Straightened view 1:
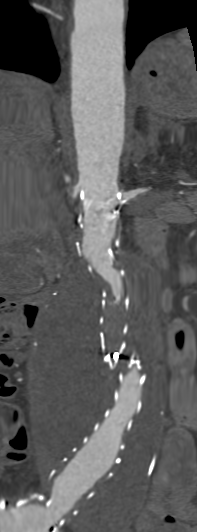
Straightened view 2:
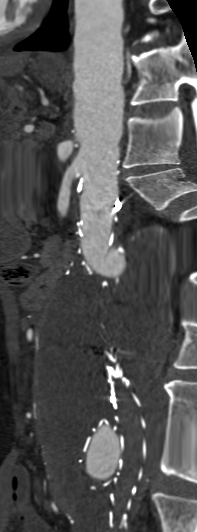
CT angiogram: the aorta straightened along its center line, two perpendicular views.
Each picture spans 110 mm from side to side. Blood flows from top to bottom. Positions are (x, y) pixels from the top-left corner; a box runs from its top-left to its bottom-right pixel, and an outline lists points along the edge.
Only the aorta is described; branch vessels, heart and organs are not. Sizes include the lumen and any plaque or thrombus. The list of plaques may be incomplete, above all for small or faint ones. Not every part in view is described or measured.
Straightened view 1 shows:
Aorta from the descending thoracic part to the abdominal part (71, 0)-(124, 251): wider than usual near the diaphragm, greatest width here about 30 mm.
Abdominal aorta (29, 246)-(167, 531): aneurysm, up to about 74 mm wide on this picture. Contrast-filled lumen: outline (132, 368) (137, 370) (136, 379) (141, 388) (137, 390) (141, 401) (135, 403) (131, 410) (131, 424) (122, 428) (117, 444) (119, 448) (113, 456) (114, 462) (68, 511) (55, 516) (48, 507) (55, 479) (85, 445) (98, 424) (104, 421) (104, 415) (115, 404) (124, 376). Non-calcified plaque or thrombus: (65, 359). Calcified plaque: (150, 469). A stent is in place; its struts show as bright spots around the lumen.
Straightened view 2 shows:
Aorta from the descending thoracic part to the abdominal part (70, 0)-(124, 256): not aneurysmal, dissected or narrowed, greatest width here about 28 mm.
Abdominal aorta (30, 225)-(175, 531): aneurysm, greatest width here about 72 mm. Contrast-filled lumen: (102, 454); (108, 262). Non-calcified plaque or thrombus: (70, 389). Bright stent struts ring the lumen.
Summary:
Mild dilatation of the aorta. Aneurysm of the abdominal aorta. Calcified and non-calcified wall material.